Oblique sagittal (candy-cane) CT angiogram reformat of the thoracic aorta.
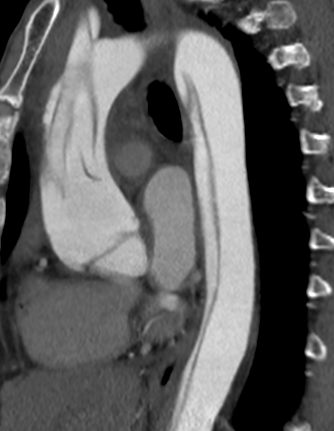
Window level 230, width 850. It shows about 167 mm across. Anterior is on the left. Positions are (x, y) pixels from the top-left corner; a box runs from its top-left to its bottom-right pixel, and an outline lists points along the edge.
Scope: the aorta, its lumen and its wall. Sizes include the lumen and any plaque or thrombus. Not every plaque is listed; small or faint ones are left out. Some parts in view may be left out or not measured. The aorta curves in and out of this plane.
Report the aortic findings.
[{"segment": "aorta from the ascending part to the arch", "location": "(37, 28)-(165, 213)", "finding": "dissection", "size": "up to about 41 mm wide on this picture", "patent lumen": "outline (43, 201) (126, 201) (131, 209) (115, 212) (43, 212); outline (96, 29) (97, 41) (129, 36) (143, 44) (142, 63) (108, 99) (108, 122) (91, 121) (92, 152) (103, 147) (124, 199) (43, 200) (41, 176) (49, 172) (46, 104) (61, 78) (63, 88) (72, 87) (64, 75) (70, 48) (87, 43)", "non-calcified plaque or thrombus": "outline (55, 28) (75, 28) (76, 30) (71, 34) (73, 37) (64, 72) (58, 80) (50, 73) (59, 64) (56, 60) (50, 60) (46, 51) (46, 47) (52, 45) (47, 37) (55, 34) (53, 32); outline (122, 88) (131, 88) (139, 96) (133, 97) (132, 101) (126, 104) (131, 108) (126, 116) (130, 121) (125, 123) (127, 128) (123, 132) (127, 137) (117, 146) (116, 150) (112, 150) (111, 145) (105, 144) (105, 126) (110, 122) (108, 120) (109, 109); (145, 73)"},
{"segment": "aorta from the arch to the diaphragm", "location": "outline (188, 31) (215, 39) (237, 76) (253, 257) (252, 312) (245, 350) (210, 430) (169, 430) (204, 319) (205, 241) (186, 135) (191, 132) (191, 121) (172, 75) (174, 64) (147, 62) (174, 58) (179, 35)", "finding": "dissection", "size": "greatest width here about 30 mm", "true lumen": "outline (194, 126) (200, 127) (205, 140) (211, 137) (205, 142) (211, 154) (204, 159) (212, 163) (206, 172) (221, 269) (211, 317) (203, 329) (204, 342) (190, 368) (194, 373) (189, 397) (178, 430) (169, 430) (183, 374) (200, 334) (207, 296) (205, 236) (194, 174)", "false lumen": "outline (188, 31) (205, 33) (217, 41) (237, 76) (253, 257) (252, 312) (245, 350) (210, 430) (178, 428) (217, 298) (224, 237) (211, 173) (217, 163) (208, 159) (212, 136) (205, 133) (205, 114) (189, 80) (185, 90) (179, 92) (176, 87) (176, 44) (179, 35), near 480 HU"}]
Stanford type A dissection, since it involves the ascending aorta.